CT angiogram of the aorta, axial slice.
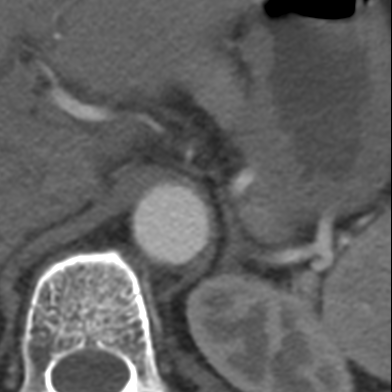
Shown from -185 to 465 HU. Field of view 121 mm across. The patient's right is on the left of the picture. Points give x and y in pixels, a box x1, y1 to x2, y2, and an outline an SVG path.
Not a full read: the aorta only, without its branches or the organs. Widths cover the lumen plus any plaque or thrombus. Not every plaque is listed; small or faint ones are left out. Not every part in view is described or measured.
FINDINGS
Aorta x1=135 y1=187 x2=206 y2=262: single lumen, without aneurysm or stenosis, 24 x 22 mm.
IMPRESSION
No aneurysm, dissection or stenosis here.